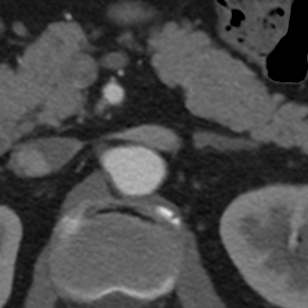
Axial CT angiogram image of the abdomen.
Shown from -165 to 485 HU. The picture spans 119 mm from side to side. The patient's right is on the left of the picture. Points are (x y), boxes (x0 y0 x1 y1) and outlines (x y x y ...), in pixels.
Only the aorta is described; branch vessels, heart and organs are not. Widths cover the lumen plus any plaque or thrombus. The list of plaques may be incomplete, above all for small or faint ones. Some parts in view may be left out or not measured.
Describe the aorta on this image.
Abdominal aorta: (109 148 162 194)
- finding: no aneurysm, dissection or stenosis
- size: 21 x 18 mm
- contrast-filled lumen: about 270 HU